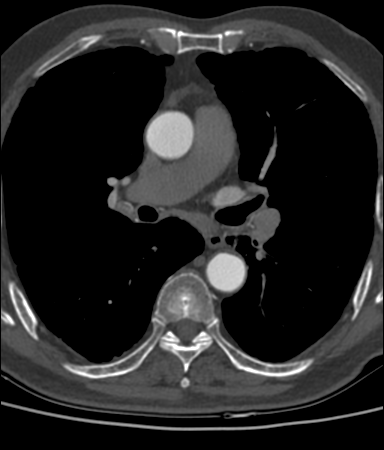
Axial CT angiogram image of the chest.
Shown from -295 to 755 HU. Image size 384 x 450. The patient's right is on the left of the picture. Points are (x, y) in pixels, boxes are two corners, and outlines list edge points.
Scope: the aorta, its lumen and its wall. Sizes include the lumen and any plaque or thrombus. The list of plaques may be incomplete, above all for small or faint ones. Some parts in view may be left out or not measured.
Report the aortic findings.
Descending thoracic aorta: (209, 254)-(243, 290)
- finding: no aneurysm, dissection or stenosis
- contrast-filled lumen: near 530 HU